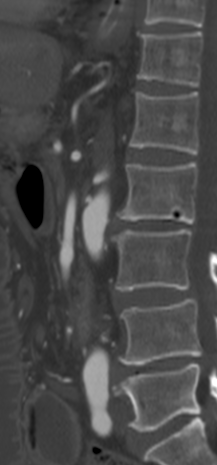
CT angiogram of the abdomen, sagittal view.
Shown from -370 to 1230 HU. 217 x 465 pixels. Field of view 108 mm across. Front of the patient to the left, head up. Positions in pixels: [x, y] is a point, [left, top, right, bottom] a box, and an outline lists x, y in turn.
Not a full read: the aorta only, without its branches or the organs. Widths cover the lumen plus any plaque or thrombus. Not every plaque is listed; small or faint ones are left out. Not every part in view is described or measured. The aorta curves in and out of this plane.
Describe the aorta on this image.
Abdominal aorta: [81, 192, 109, 256]
- finding: single lumen, without aneurysm or stenosis
- size: up to about 12 mm wide on this picture
Abdominal aorta: [83, 349, 109, 411]
- finding: not aneurysmal, dissected or narrowed
- size: up to about 14 mm wide on this picture